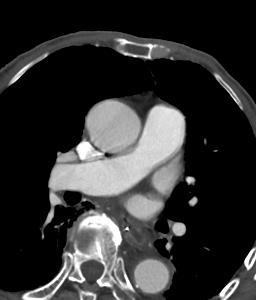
Axial CT angiography image of the chest.
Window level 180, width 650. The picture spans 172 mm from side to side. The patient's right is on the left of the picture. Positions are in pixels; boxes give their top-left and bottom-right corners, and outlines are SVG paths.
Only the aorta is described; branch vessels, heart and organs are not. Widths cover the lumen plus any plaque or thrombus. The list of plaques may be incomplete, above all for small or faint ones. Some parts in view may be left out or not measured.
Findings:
Proximal ascending aorta x1=87 y1=101 x2=139 y2=151: slightly wide (borderline), with no dissection or stenosis, about 35 mm across.
Descending aorta x1=132 y1=255 x2=172 y2=295: single lumen, without aneurysm or stenosis, about 27 mm across. Patent lumen: outline M146 260H155L161 263L167 270V281L161 289L154 292L143 290L136 282L135 270L139 264Z, near 280 HU. Non-calcified wall material: (x=161, y=260), on the left anterior side, near 60 HU.
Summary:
Borderline calibre of the proximal ascending aorta. Atherosclerosis, with non-calcified plaque or thrombus.